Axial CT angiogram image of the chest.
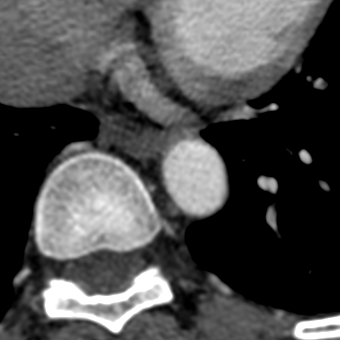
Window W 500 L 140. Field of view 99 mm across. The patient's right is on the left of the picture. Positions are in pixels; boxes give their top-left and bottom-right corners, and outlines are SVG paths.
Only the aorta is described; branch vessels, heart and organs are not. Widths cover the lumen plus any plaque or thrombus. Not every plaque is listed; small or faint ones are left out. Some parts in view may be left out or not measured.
FINDINGS
Descending thoracic aorta x1=164 y1=136 x2=225 y2=214: single lumen, without aneurysm or stenosis, about 18 mm wide, cut at a slant. Lumen: about 270 HU.
Conclusion:
No aneurysm, dissection or stenosis here.